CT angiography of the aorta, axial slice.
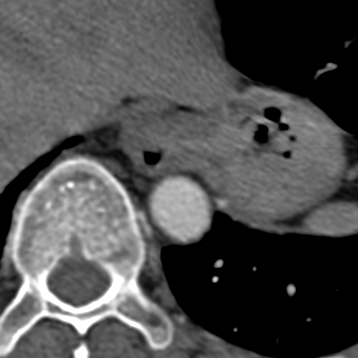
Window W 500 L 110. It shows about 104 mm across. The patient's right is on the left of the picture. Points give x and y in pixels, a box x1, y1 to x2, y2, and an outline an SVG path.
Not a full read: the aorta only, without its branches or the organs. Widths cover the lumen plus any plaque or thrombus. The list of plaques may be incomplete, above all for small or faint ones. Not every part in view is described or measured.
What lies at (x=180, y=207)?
Lumen of the aorta.
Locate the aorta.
x1=154 y1=180 x2=206 y2=236.
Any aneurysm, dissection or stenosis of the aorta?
Not aneurysmal, dissected or narrowed.
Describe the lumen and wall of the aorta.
Lumen: about 200 HU.
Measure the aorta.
18 x 15 mm.